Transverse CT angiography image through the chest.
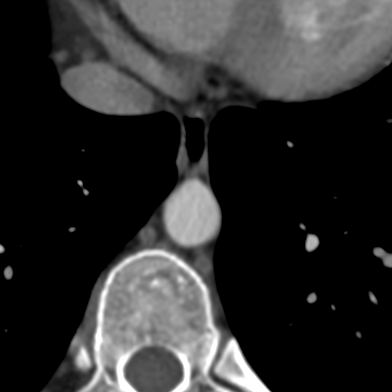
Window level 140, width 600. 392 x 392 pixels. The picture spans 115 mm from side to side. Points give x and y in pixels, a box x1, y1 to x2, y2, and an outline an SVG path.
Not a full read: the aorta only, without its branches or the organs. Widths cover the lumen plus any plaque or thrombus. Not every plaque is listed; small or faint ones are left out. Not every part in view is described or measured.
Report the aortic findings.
Descending thoracic aorta outline M188 181H198L217 207V225L198 244L178 242L165 223L168 202Z: normal, 18 x 15 mm.